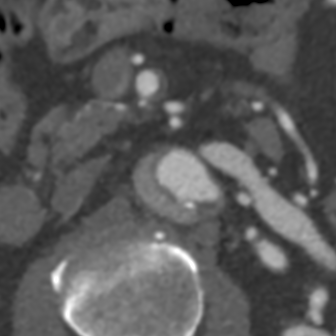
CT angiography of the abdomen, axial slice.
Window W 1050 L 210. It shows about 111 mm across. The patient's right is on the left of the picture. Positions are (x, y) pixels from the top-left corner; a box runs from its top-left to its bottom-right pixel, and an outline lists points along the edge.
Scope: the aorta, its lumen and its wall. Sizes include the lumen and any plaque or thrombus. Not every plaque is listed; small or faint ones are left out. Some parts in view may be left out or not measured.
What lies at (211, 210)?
Non-calcified plaque or thrombus in the abdominal aorta.
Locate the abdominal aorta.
Outline (154, 149) (191, 153) (220, 182) (224, 208) (214, 222) (205, 227) (183, 227) (164, 222) (150, 212) (136, 184) (136, 167) (140, 159).
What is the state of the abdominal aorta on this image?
Dissection.
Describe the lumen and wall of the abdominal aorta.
True lumen: outline (172, 149) (191, 153) (206, 168) (214, 188) (215, 196) (211, 200) (195, 198) (189, 202) (194, 209) (187, 218) (182, 217) (188, 210) (184, 201) (173, 190) (159, 184) (155, 176) (158, 161), on the left anterior side. False lumen: (155, 208), on the right posterior side, near 170 HU. Non-calcified plaque or thrombus: outline (220, 196) (224, 197) (224, 208) (216, 220) (194, 222) (190, 219) (190, 214) (199, 211) (202, 203) (215, 201), on the left posterior side, near 70 HU.
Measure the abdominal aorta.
32 x 23 mm.